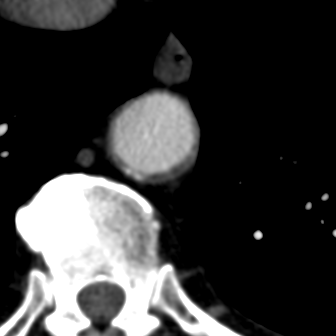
Axial CT angiogram image of the chest.
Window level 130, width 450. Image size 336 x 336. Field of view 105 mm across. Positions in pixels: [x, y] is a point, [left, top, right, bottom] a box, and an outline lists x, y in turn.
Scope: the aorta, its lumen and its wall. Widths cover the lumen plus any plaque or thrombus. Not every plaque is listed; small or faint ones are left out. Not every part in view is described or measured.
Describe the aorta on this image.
Descending thoracic aorta [114, 94, 195, 179]: no aneurysm, dissection or stenosis, measuring 28 by 24 mm.